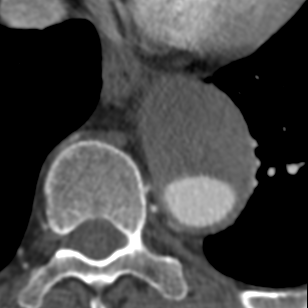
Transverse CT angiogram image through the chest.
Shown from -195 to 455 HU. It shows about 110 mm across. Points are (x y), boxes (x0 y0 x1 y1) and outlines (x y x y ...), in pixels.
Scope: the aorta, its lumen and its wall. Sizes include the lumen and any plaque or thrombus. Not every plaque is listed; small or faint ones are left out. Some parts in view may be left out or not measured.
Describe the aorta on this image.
Descending aorta (142 81 252 232): dissection, short axis about 36 mm (oblique cut). True lumen: outline (186 177 207 177 226 184 234 193 232 207 218 221 205 225 188 225 180 221 169 208 165 191 171 183), on the posterior side, about 260 HU. Non-calcified plaque or thrombus: (193 130), around most of the circumference, near 40 HU.